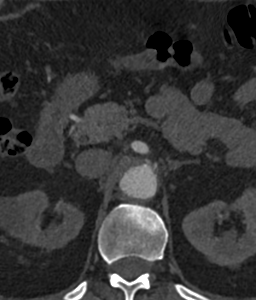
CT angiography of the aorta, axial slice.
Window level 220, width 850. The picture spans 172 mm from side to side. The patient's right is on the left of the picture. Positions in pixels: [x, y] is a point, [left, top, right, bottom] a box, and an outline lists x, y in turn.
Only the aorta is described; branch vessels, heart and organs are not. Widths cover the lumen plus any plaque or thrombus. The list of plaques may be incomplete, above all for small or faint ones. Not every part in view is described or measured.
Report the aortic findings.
Aorta outline [142, 163, 146, 163, 155, 176, 155, 191, 151, 196, 135, 197, 125, 192, 121, 188, 120, 182, 131, 168, 137, 167]: no aneurysm, dissection or stenosis, measuring 24 by 23 mm. Contrast-filled lumen: near 280 HU.